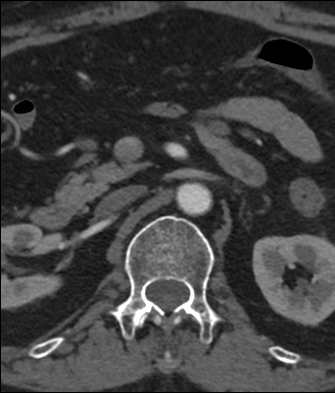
Transverse CT angiography image through the abdomen.
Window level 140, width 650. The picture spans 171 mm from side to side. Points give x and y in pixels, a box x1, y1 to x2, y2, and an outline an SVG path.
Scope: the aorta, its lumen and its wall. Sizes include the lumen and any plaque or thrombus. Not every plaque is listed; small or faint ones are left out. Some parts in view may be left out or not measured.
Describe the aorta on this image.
Abdominal aorta: outline M187 185H197L207 192L209 203L202 211H189L181 205L179 197Z
- finding: single lumen, without aneurysm or stenosis
- size: diameter about 15 mm
- lumen: about 270 HU